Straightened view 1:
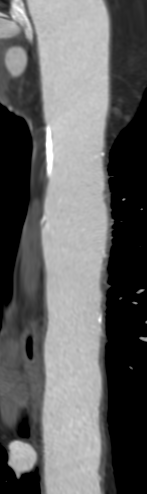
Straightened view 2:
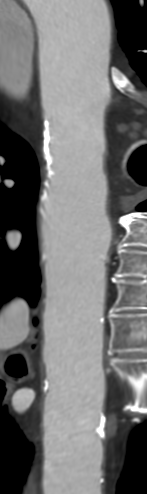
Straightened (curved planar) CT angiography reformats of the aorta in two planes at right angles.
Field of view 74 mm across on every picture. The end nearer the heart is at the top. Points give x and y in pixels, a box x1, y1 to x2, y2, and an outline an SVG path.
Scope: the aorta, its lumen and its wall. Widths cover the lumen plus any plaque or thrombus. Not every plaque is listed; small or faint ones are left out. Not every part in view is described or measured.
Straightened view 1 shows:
Aorta from the ascending part to the descending thoracic part outline M37 0H102L107 14L108 98L101 156L107 224L106 254L99 272L104 275L105 291L99 298L105 493L43 490L49 310L41 225L47 187L43 82L38 37L29 11Z: mildly dilated in the descending part. Non-calcified plaque or thrombus: (x=100, y=359); (x=102, y=283); (x=102, y=459). Wall calcification: (x=49, y=146); (x=99, y=319).
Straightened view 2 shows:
Aorta from the ascending part to the descending thoracic part outline M24 0H103L108 14L110 95L102 114L105 151L101 168L106 187L104 212L111 231L109 257L103 264L101 493L44 490L45 409L39 402L47 281L40 199L47 161L40 38Z: mild dilatation in the descending part. Non-calcified plaque or thrombus: (x=42, y=400). Wall calcification: (x=46, y=137); (x=46, y=387); (x=103, y=419).
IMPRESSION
Mild dilatation of the descending thoracic aorta. Atherosclerosis, with calcified plaque and non-calcified plaque or thrombus.